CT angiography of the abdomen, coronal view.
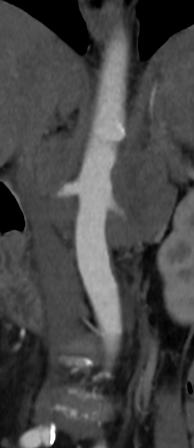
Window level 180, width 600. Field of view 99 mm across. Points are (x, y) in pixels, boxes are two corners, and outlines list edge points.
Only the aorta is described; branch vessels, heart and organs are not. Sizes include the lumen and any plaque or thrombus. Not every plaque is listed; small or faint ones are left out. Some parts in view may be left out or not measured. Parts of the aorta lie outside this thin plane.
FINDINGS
Aorta from the diaphragm to the abdominal part outline (113, 43) (123, 43) (125, 54) (119, 105) (125, 132) (113, 143) (114, 159) (109, 170) (110, 203) (104, 219) (108, 267) (116, 286) (119, 311) (119, 332) (116, 338) (106, 338) (77, 256) (80, 197) (76, 183) (91, 144) (100, 108) (102, 78): single lumen, without aneurysm or stenosis, cut off-center by this plane.
Summary:
No aneurysm, dissection or stenosis here.